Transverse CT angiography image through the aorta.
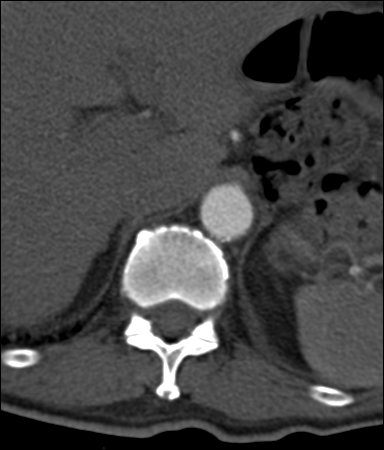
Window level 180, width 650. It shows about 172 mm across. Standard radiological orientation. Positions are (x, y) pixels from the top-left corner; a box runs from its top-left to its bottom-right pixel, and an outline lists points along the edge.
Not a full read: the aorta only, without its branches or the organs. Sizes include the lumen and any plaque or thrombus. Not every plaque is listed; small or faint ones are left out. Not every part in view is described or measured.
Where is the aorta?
Outline (222, 185) (236, 185) (251, 207) (251, 222) (248, 227) (232, 237) (217, 237) (201, 218) (201, 207) (206, 196) (213, 188).
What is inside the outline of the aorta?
Contrast-filled lumen: about 280 HU.
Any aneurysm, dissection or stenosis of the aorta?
Not aneurysmal, dissected or narrowed.
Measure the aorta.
Measuring 24 by 23 mm.